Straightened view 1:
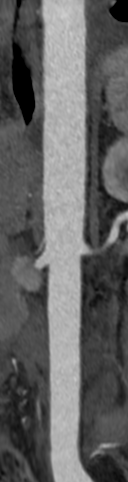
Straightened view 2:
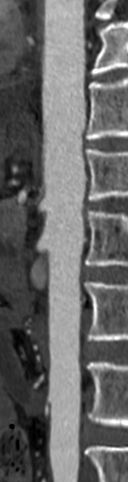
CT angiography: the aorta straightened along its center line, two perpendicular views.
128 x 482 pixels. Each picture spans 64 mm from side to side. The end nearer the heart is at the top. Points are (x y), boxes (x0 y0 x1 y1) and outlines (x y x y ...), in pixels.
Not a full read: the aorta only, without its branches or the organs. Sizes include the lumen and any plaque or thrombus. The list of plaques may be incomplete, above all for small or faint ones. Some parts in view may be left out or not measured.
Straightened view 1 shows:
Aorta from the descending thoracic part to the abdominal part outline (43 0 82 0 83 5 84 171 80 231 85 250 77 260 75 450 80 468 90 481 55 481 51 458 51 268 42 260 47 245): normal, greatest width here about 20 mm.
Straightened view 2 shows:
Aorta from the descending thoracic part to the abdominal part outline (46 0 82 0 83 10 84 123 80 131 83 192 79 210 82 240 77 266 79 405 75 481 55 481 51 460 51 252 40 241 48 215 48 211 42 208 47 191 47 132 43 104): normal, greatest width here about 20 mm.
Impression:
Normal aorta here.